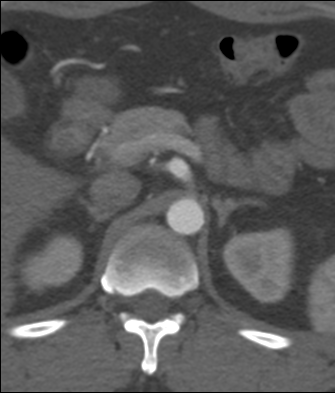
Axial CT angiogram image of the aorta.
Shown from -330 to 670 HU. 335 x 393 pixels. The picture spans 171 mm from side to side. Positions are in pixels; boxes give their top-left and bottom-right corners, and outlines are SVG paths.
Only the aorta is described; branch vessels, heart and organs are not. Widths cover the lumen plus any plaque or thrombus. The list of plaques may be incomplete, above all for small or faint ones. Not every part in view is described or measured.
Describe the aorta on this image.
Aorta: x1=168 y1=199 x2=202 y2=233
- finding: not aneurysmal, dissected or narrowed
- size: about 18 mm across